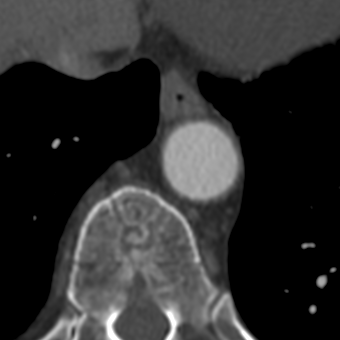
Axial CT angiogram image of the aorta.
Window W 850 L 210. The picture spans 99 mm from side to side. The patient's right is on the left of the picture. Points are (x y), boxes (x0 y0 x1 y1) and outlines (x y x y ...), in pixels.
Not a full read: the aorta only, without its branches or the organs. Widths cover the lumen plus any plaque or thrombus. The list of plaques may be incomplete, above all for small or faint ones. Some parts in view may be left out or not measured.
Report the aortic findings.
Aorta outline (188 124 216 127 228 139 235 155 232 181 215 195 190 197 180 192 167 174 169 138): not aneurysmal, dissected or narrowed, diameter about 21 mm.